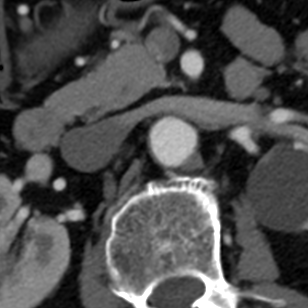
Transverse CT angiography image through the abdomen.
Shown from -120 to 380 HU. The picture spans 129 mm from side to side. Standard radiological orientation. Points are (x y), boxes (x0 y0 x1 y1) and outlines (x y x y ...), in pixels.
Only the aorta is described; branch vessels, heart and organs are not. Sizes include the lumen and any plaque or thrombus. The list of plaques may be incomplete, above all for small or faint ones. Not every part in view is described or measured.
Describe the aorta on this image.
[{"segment": "abdominal aorta", "location": "outline (164 117 183 120 195 130 196 145 188 158 178 166 162 164 152 152 151 128)", "finding": "not aneurysmal, dissected or narrowed", "size": "about 20 mm across"}]